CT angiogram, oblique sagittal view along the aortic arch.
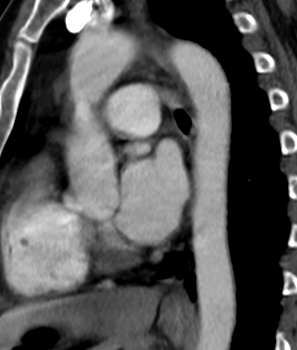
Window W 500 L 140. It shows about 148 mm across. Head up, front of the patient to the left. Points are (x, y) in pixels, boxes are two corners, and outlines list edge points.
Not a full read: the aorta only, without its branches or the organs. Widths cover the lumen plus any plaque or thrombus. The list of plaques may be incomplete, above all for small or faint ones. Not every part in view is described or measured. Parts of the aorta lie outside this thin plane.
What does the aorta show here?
Aorta from the ascending part to the arch outline (91, 32) (116, 32) (124, 37) (130, 37) (133, 43) (133, 53) (130, 59) (89, 108) (93, 115) (91, 120) (96, 124) (96, 131) (98, 134) (103, 134) (110, 151) (76, 150) (76, 138) (80, 134) (80, 129) (71, 86) (73, 53) (81, 36) (89, 35): single lumen, without aneurysm or stenosis, up to about 24 mm wide on this picture.
Aorta from the descending thoracic part to the diaphragm outline (180, 43) (194, 45) (209, 55) (225, 82) (228, 125) (222, 190) (224, 246) (232, 293) (232, 325) (225, 349) (199, 349) (202, 307) (194, 246) (194, 212) (199, 191) (199, 110) (189, 85) (172, 58) (173, 48): not aneurysmal, dissected or narrowed, greatest width here about 17 mm.